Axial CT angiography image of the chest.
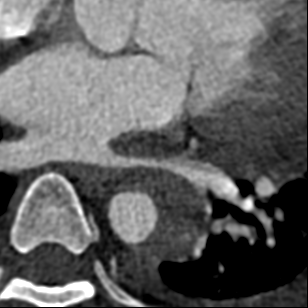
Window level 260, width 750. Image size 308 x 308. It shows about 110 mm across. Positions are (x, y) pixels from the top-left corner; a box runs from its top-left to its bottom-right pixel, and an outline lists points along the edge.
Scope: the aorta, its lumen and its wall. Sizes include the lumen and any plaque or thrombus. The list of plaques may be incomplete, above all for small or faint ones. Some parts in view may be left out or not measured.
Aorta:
Descending aorta (109, 169)-(200, 260): dissected segment, diameter about 32 mm. True lumen: (133, 215), on the right side, near 370 HU. Non-calcified wall material: (177, 222), on the left side, about 80 HU.
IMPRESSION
Dissection of the descending aorta.